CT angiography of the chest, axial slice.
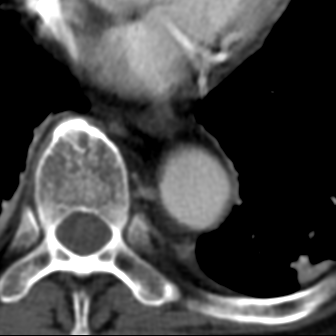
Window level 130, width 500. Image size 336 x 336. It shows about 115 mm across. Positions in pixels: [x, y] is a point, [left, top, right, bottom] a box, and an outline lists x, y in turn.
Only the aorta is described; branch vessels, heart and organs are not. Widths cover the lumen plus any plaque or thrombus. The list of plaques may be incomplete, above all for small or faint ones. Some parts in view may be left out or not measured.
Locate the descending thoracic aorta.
Outline [192, 152, 207, 156, 223, 172, 227, 182, 227, 196, 215, 218, 205, 226, 182, 222, 170, 212, 162, 198, 162, 182, 168, 166].
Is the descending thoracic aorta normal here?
Not aneurysmal, dissected or narrowed.
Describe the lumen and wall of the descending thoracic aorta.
Lumen: near 200 HU.
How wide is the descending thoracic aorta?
Short axis about 22 mm (oblique cut).